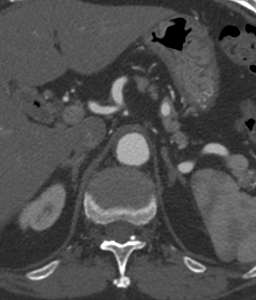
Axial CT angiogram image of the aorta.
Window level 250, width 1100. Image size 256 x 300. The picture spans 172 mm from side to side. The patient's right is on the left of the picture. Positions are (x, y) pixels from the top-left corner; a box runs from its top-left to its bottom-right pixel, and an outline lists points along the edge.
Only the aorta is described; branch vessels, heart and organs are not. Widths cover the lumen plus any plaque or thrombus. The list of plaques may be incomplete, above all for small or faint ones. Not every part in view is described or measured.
Aorta:
Aorta (117, 133)-(148, 164): no aneurysm, dissection or stenosis, diameter about 22 mm. Lumen: near 430 HU.
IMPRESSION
No aneurysm, dissection or stenosis here.